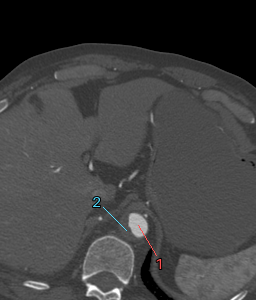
Transverse CT angiography image through the aorta.
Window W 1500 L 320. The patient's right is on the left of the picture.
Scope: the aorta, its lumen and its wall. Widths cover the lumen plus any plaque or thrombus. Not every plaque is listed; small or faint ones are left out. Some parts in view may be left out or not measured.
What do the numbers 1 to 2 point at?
1. Patent lumen of the aorta.
2. Wall thickening in the aorta.
Non-enhancing wall thickening of the aorta.